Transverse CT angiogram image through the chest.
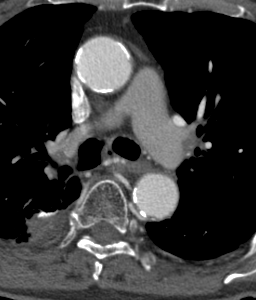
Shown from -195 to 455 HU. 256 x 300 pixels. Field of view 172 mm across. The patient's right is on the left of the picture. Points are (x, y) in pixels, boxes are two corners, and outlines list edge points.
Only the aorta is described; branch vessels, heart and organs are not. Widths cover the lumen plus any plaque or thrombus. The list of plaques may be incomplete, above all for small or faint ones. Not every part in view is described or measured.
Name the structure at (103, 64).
Lumen of the ascending aorta.
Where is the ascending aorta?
(75, 37)-(130, 93).
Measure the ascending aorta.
Diameter about 38 mm.
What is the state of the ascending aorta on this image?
Borderline calibre; not dissected or narrowed.
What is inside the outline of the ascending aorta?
Lumen: (103, 64). Calcified plaque: (77, 58), along the right wall; (103, 91), along the posterior wall; (123, 48), on the left anterior side.
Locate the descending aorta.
(133, 174)-(176, 220).
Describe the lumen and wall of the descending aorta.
Lumen: about 270 HU. Calcified plaque: (135, 199), on the right side; (142, 213), along the right posterior wall.
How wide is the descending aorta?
Diameter about 31 mm.
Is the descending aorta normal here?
Wider than usual; no dissection or stenosis.